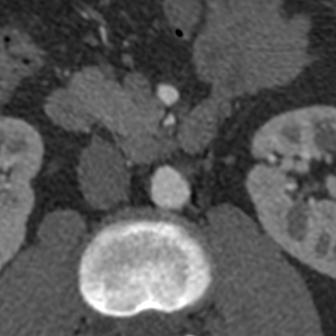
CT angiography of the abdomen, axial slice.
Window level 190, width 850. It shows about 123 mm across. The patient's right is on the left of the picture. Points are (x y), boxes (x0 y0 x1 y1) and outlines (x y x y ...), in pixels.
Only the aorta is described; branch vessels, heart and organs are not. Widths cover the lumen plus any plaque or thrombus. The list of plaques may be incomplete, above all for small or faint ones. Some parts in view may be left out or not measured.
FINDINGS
Abdominal aorta outline (162 168 173 169 186 184 186 198 177 207 160 205 153 198 153 179): normal, measuring 15 by 12 mm. Contrast-filled lumen: about 300 HU.
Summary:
Normal aorta here.